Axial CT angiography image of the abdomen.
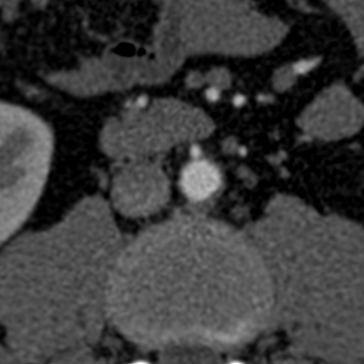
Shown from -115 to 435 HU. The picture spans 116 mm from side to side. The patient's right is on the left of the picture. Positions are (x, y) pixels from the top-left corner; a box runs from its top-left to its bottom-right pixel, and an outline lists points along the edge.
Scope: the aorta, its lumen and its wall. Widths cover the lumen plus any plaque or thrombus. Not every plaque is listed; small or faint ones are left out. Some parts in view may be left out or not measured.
FINDINGS
Abdominal aorta outline (195, 159) (205, 159) (218, 172) (218, 185) (205, 198) (190, 198) (181, 185) (183, 171): unremarkable, measuring 13 by 11 mm.
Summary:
Normal aorta here.